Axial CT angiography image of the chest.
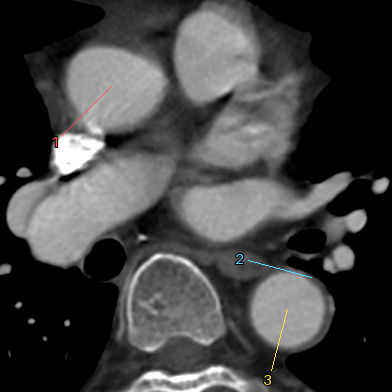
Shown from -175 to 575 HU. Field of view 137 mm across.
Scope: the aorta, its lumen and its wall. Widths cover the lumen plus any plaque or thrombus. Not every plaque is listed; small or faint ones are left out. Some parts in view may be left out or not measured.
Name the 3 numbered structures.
1. Lumen of the proximal ascending aorta.
2. Non-calcified plaque or thrombus in the descending aorta.
3. Lumen of the descending aorta.
No aneurysm, dissection or stenosis here. Atherosclerosis, with non-calcified plaque or thrombus.